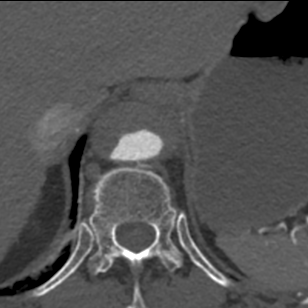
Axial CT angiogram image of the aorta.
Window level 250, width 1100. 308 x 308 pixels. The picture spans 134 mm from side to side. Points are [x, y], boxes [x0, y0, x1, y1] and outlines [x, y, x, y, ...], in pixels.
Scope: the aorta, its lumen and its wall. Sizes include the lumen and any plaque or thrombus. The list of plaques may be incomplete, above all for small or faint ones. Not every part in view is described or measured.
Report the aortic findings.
[{"segment": "aorta", "location": "[91, 103, 176, 162]", "finding": "dissection", "size": "37 x 26 mm", "true lumen": "outline [141, 129, 153, 132, 162, 140, 158, 154, 147, 159, 144, 157, 138, 162, 110, 159, 110, 154, 122, 135], along the posterior wall", "false lumen": "[128, 117], near 80 HU"}]